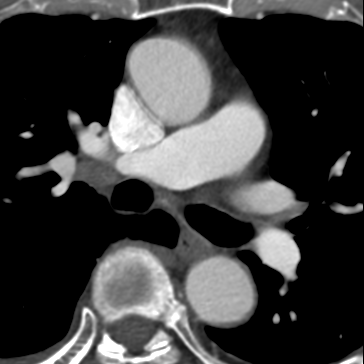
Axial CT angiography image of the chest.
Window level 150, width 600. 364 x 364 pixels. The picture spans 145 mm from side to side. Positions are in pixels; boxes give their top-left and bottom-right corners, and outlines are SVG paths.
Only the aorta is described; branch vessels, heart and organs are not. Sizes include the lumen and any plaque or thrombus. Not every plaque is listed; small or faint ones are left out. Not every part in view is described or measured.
Aorta:
Ascending aorta x1=129 y1=39 x2=209 y2=123: single lumen, without aneurysm or stenosis, about 29 mm wide, cut at a slant. Contrast-filled lumen: near 280 HU.
Descending aorta x1=186 y1=257 x2=252 y2=321: no aneurysm, dissection or stenosis, about 26 mm across.
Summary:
No aneurysm, dissection or stenosis here.